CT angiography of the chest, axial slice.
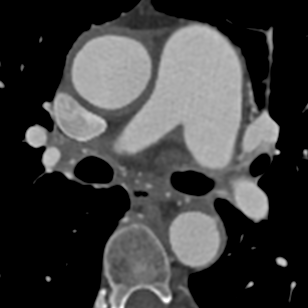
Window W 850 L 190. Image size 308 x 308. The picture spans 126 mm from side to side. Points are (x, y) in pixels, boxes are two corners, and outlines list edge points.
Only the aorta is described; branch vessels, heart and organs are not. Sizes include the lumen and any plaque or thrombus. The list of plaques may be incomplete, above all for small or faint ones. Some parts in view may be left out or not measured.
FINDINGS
Ascending aorta (72, 36)-(150, 107): not aneurysmal, dissected or narrowed, diameter about 31 mm. Contrast-filled lumen: about 340 HU.
Descending aorta (170, 213)-(218, 265): single lumen, without aneurysm or stenosis, measuring 22 by 20 mm. Contrast-filled lumen: near 310 HU.
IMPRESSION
No aneurysm, dissection or stenosis here.